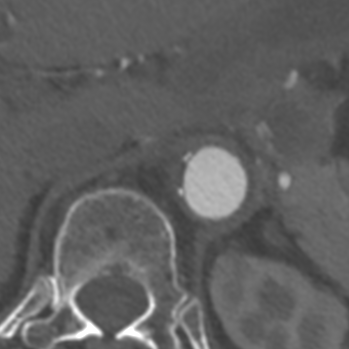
CT angiography of the aorta, axial slice.
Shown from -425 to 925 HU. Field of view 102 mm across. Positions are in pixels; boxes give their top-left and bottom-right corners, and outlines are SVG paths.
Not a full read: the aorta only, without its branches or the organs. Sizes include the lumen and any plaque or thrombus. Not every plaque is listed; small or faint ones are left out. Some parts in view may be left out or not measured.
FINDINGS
Aorta x1=168 y1=147 x2=246 y2=222: single lumen, without aneurysm or stenosis, 23 x 21 mm. Lumen: (x=214, y=184), near 520 HU. Non-calcified plaque or thrombus: (x=176, y=173), on the right side; (x=184, y=206), on the right posterior side.
Conclusion:
No aneurysm, dissection or stenosis here. Atherosclerosis, with non-calcified plaque or thrombus.